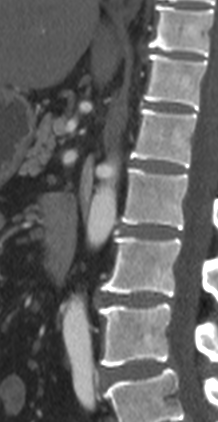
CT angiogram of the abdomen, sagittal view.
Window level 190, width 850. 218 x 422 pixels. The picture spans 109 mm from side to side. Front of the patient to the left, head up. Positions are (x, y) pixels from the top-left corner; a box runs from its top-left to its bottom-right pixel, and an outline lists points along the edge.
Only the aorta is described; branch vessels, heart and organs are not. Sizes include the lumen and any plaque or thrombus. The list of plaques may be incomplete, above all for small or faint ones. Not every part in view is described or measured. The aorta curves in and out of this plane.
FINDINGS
Abdominal aorta (88, 187)-(114, 243): normal, greatest width here about 12 mm.
Abdominal aorta (63, 301)-(93, 384): unremarkable, up to about 12 mm wide on this picture.
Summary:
Normal aorta here.